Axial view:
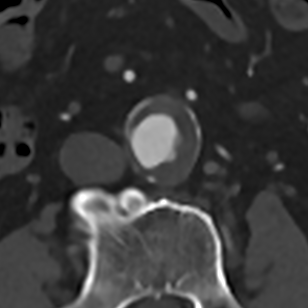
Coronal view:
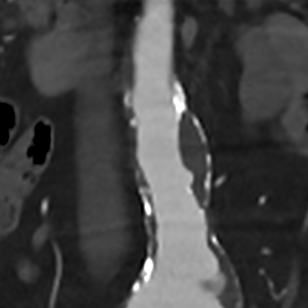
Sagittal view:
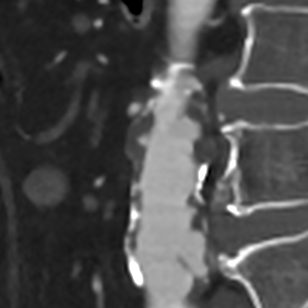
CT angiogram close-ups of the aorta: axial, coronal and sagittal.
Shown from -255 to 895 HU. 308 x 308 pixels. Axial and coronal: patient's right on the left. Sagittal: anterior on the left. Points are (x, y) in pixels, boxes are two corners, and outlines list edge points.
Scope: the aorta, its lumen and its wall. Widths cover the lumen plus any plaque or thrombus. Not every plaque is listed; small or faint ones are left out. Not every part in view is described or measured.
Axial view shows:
Abdominal aorta: outline (161, 94) (176, 100) (196, 126) (196, 155) (191, 169) (182, 181) (167, 187) (161, 187) (152, 178) (140, 178) (129, 167) (123, 152) (126, 126) (146, 100) (155, 100)
- finding: luminal narrowing
- patent lumen: outline (149, 117) (167, 117) (176, 132) (171, 134) (173, 141) (168, 157) (147, 167) (137, 157) (132, 137) (140, 123), 30% of the cross-section
- non-calcified wall material: outline (126, 139) (136, 163) (148, 172) (147, 178) (140, 178) (129, 167) (123, 152), on the right posterior side; outline (161, 94) (167, 94) (188, 112) (193, 120) (191, 138) (196, 148) (185, 178) (167, 187) (155, 181) (154, 170) (158, 165) (174, 161) (172, 143) (177, 126) (167, 113) (143, 104), on the left side
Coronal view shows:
Abdominal aorta: outline (149, 0) (169, 1) (169, 67) (136, 67) (139, 27) (147, 15)
- finding: single lumen, without aneurysm or stenosis
- size: cut off-center by this plane
Abdominal aorta: outline (136, 68) (169, 68) (181, 108) (192, 114) (204, 143) (209, 165) (205, 199) (142, 198) (130, 165) (139, 162) (131, 153) (139, 149) (139, 127) (130, 123) (136, 114) (125, 108) (125, 94) (136, 86)
- finding: luminal narrowing
- patent lumen: (159, 147)
- non-calcified wall material: (191, 148)
- wall calcification: (179, 107); (189, 191)
Abdominal aorta: outline (197, 199) (206, 199) (204, 217) (209, 222) (209, 233) (215, 236) (218, 249) (229, 258) (229, 268) (238, 274) (232, 278) (243, 296) (241, 303) (238, 307) (127, 307) (130, 303) (125, 299) (133, 294) (130, 287) (139, 264) (147, 256) (150, 232) (145, 200)
- finding: no aneurysm, dissection or stenosis
- patent lumen: (182, 254)
- non-calcified wall material: (229, 293)
- wall calcification: (147, 208); (148, 265); (214, 239)
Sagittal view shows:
Abdominal aorta: outline (174, 60) (183, 60) (190, 67) (185, 75) (201, 84) (198, 95) (204, 97) (201, 108) (209, 123) (198, 130) (212, 138) (218, 154) (192, 182) (139, 182) (133, 177) (133, 154) (125, 153) (128, 135) (136, 117) (151, 104) (155, 94) (150, 88)
- finding: stenosis
- patent lumen: (169, 150)
- non-calcified wall material: (194, 107); (210, 152)
- wall calcification: (158, 84); (201, 174)
Abdominal aorta: outline (193, 180) (198, 180) (195, 191) (198, 204) (193, 207) (198, 215) (204, 216) (201, 236) (209, 252) (204, 264) (207, 271) (201, 280) (206, 287) (194, 294) (143, 291) (137, 287) (136, 260) (128, 246) (128, 241) (136, 236) (133, 232) (139, 223) (139, 183) (192, 183)
- finding: single lumen, without aneurysm or stenosis
- wall calcification: (137, 274); (198, 185)
Conclusion:
Stenosis of the abdominal aorta. Calcified plaque and non-calcified plaque or thrombus.